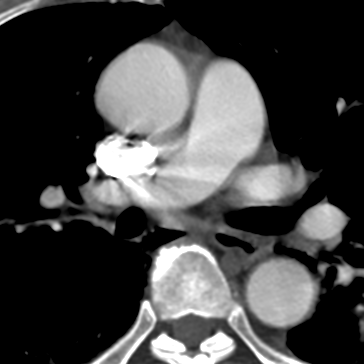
Transverse CT angiogram image through the chest.
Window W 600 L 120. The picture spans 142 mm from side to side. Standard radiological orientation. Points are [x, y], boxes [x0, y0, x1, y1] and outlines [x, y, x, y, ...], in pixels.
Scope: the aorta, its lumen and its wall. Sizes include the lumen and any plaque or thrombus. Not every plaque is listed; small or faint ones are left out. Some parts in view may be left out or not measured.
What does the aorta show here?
Proximal ascending aorta [98, 44, 188, 134]: borderline calibre; not dissected or narrowed, measuring 36 by 34 mm.
Descending thoracic aorta [247, 261, 312, 325]: not aneurysmal, dissected or narrowed, 26 x 25 mm.